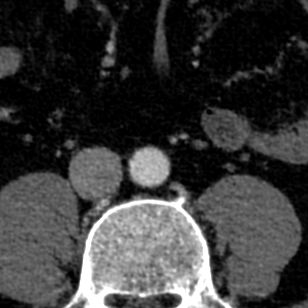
Transverse CT image through the abdomen.
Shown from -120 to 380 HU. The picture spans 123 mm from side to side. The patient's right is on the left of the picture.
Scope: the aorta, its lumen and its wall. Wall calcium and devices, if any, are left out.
The image passes through the abdominal aorta near its bifurcation.
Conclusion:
This is an arterial-phase CT angiogram. Attenuation in the aorta is near 230 HU. Normal aorta.